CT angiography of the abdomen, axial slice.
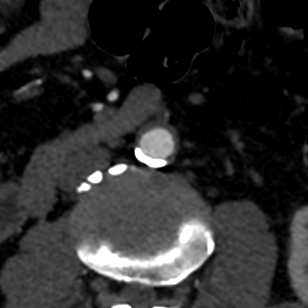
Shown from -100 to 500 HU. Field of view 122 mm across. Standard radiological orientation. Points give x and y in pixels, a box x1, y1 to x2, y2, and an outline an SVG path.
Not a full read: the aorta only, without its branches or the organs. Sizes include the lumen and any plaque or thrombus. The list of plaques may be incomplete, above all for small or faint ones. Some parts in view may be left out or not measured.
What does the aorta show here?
Abdominal aorta x1=135 y1=130 x2=173 y2=166: single lumen, without aneurysm or stenosis, 16 x 13 mm. Contrast-filled lumen: outline M152 130H166L171 135L173 149L163 159L148 156L140 148L141 139Z. Wall calcification: (x=140, y=156), along the right posterior wall.